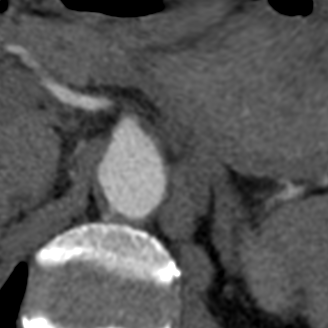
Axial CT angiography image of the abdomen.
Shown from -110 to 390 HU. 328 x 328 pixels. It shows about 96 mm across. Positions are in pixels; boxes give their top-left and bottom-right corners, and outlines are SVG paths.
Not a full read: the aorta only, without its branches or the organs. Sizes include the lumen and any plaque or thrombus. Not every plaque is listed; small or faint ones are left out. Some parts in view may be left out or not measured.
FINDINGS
Abdominal aorta x1=100 y1=140 x2=163 y2=215: no aneurysm, dissection or stenosis, 22 x 18 mm.
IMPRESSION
No aneurysm, dissection or stenosis here.